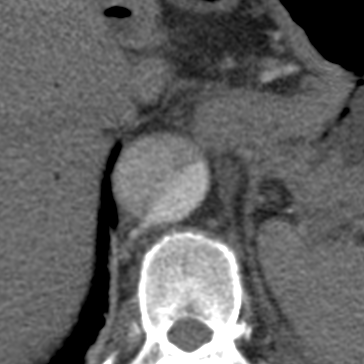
CT angiography of the chest, axial slice.
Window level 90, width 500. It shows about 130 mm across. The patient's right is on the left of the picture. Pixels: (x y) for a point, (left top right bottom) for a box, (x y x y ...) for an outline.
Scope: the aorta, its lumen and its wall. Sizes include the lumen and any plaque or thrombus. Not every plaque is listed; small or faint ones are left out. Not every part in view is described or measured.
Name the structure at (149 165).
False lumen of the descending thoracic aorta.
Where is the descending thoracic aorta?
Outline (148 132 177 134 200 155 205 170 205 189 180 218 147 220 135 214 118 193 118 159 135 138).
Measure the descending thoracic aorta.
Diameter about 32 mm.
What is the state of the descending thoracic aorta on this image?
Dissection, with two lumens.
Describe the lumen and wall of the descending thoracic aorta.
True lumen: outline (198 162 205 170 205 189 201 197 179 218 149 220 147 216 153 212 152 207 167 193 165 186 170 184 173 187 173 181), along the left posterior wall. False lumen: outline (149 132 176 134 184 138 196 153 190 165 164 185 165 192 151 211 142 217 122 201 116 187 116 165 122 151 135 138), along the right anterior wall, about 100 HU.